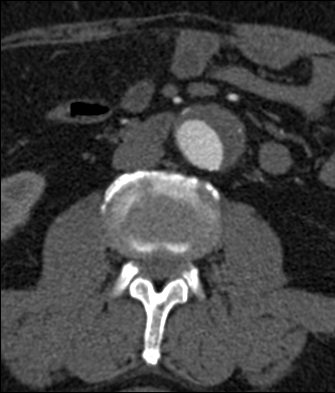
Axial CT angiogram image of the abdomen.
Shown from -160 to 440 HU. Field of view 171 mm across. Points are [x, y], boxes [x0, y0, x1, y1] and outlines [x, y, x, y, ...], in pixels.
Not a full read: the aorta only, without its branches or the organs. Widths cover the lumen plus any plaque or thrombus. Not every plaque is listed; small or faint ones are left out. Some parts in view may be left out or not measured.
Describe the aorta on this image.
Abdominal aorta: outline [200, 103, 215, 103, 224, 107, 239, 121, 243, 129, 243, 149, 240, 155, 225, 167, 208, 169, 195, 164, 177, 146, 179, 120, 190, 107]
- finding: aneurysmal
- size: diameter about 34 mm
- contrast-filled lumen: outline [186, 121, 202, 122, 214, 132, 222, 151, 217, 169, 212, 167, 208, 169, 195, 164, 177, 146, 177, 128], on the right posterior side
- non-calcified plaque or thrombus: outline [200, 103, 215, 103, 224, 107, 232, 114, 232, 121, 240, 124, 243, 129, 243, 149, 240, 155, 225, 167, 219, 167, 223, 151, 214, 130, 198, 120, 186, 120, 178, 123, 190, 107], on the left anterior side